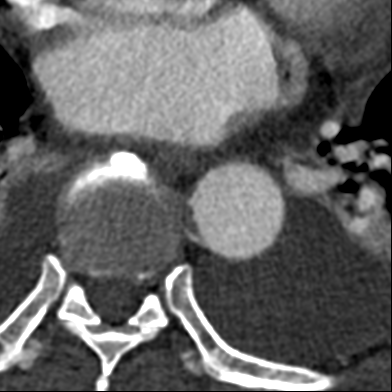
Axial CT angiography image of the chest.
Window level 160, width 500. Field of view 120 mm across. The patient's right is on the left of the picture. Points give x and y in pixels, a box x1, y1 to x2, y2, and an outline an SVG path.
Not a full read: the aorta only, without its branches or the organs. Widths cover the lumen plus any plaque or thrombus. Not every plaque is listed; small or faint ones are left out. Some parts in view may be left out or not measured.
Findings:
Descending thoracic aorta x1=188 y1=162 x2=284 y2=260: no aneurysm, dissection or stenosis, measuring 30 by 30 mm. Contrast-filled lumen: about 240 HU.
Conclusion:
No aneurysm, dissection or stenosis here.